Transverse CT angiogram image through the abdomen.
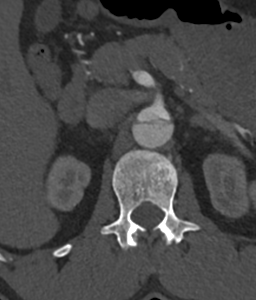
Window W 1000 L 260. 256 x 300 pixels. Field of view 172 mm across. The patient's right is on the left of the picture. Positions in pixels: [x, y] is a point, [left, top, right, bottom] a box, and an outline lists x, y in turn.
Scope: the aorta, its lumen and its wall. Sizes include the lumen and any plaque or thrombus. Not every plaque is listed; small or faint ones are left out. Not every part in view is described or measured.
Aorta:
Abdominal aorta [133, 105, 172, 147]: dissected, with a true and a false lumen, measuring 29 by 25 mm. True lumen: outline [152, 105, 161, 105, 167, 112, 169, 119, 167, 120, 159, 117, 158, 119, 161, 121, 157, 123, 155, 123, 153, 119, 149, 121, 140, 121, 138, 115, 144, 109], along the anterior wall, about 360 HU. False lumen: outline [158, 123, 162, 123, 163, 126, 166, 123, 172, 125, 171, 133, 168, 138, 166, 137, 164, 139, 164, 142, 153, 146, 147, 146, 136, 139, 134, 128, 137, 126, 140, 128, 147, 128], on the posterior side, near 290 HU.
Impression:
Dissection of the abdominal aorta.